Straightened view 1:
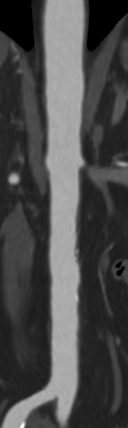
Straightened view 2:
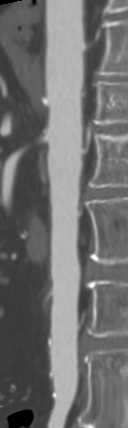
Straightened (curved planar) CT angiography reformats of the aorta in two planes at right angles.
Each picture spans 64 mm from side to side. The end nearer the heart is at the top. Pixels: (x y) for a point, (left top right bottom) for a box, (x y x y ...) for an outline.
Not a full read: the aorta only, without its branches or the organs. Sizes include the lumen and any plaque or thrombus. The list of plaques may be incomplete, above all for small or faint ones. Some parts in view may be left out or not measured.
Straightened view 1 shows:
Aorta from the descending thoracic part to the abdominal part (33 0 85 427): single lumen, without aneurysm or stenosis, greatest width here about 20 mm.
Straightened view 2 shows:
Aorta from the descending thoracic part to the abdominal part (45 0 86 427): no aneurysm, dissection or stenosis, greatest width here about 20 mm. Calcified plaque: (55 395).
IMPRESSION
No aneurysm, dissection or stenosis here. Atherosclerosis, with calcified plaque.